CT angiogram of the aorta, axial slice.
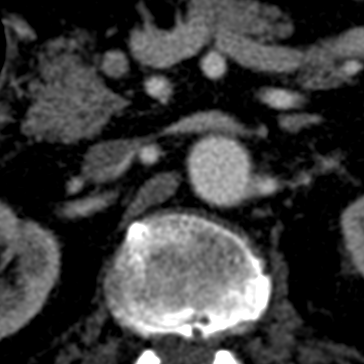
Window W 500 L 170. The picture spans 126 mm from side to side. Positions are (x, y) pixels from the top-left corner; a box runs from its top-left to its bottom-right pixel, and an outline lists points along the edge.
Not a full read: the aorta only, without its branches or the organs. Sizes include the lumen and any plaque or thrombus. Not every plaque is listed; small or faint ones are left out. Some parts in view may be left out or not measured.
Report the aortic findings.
Aorta outline (207, 136) (234, 140) (246, 152) (250, 172) (258, 180) (258, 189) (254, 193) (230, 205) (216, 205) (195, 191) (189, 176) (189, 156) (193, 146): single lumen, without aneurysm or stenosis, diameter about 24 mm.